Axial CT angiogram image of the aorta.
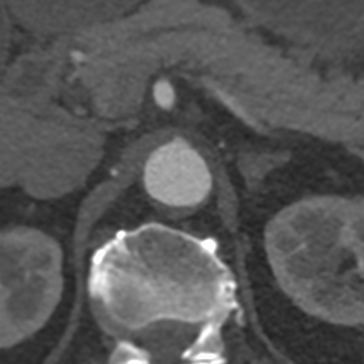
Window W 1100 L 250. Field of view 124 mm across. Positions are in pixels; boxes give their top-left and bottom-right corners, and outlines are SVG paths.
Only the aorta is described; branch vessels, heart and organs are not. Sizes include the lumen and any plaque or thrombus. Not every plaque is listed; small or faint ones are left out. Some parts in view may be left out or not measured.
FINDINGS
Aorta x1=144 y1=137 x2=210 y2=205: not aneurysmal, dissected or narrowed, measuring 24 by 22 mm.
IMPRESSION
No aneurysm, dissection or stenosis here.